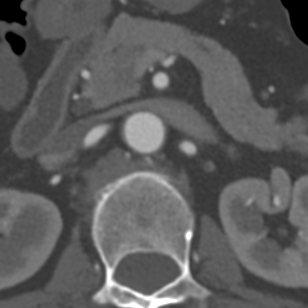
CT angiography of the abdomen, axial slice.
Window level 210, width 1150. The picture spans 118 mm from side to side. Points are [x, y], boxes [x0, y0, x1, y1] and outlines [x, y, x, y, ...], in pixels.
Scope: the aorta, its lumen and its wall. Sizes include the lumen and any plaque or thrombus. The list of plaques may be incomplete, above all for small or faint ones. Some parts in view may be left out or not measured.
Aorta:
Abdominal aorta [125, 112, 163, 151]: no aneurysm, dissection or stenosis, measuring 16 by 15 mm. Patent lumen: near 420 HU.
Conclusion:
No aneurysm, dissection or stenosis here.